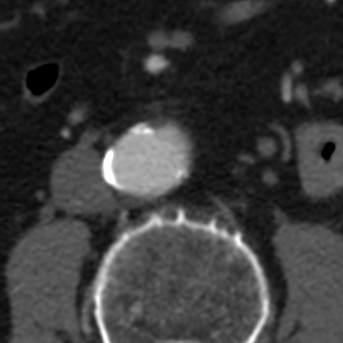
Transverse CT angiography image through the abdomen.
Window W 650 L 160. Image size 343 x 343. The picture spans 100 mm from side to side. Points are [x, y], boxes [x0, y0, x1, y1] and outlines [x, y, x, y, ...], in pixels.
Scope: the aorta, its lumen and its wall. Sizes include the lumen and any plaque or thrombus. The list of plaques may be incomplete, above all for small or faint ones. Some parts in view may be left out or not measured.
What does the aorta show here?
[{"segment": "abdominal aorta", "location": "outline [133, 128, 170, 130, 184, 146, 182, 177, 161, 193, 117, 191, 100, 174, 105, 153]", "finding": "not aneurysmal, dissected or narrowed", "size": "short axis about 19 mm (oblique cut)", "lumen": "about 260 HU", "wall calcification": "[109, 177], along the right wall; [146, 131], on the anterior side"}]